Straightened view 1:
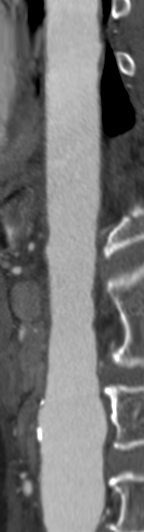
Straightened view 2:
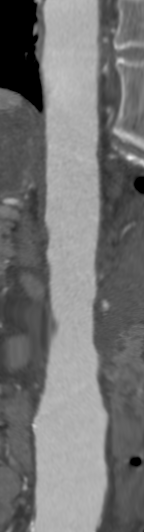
CT angiography: the aorta straightened along its center line, two perpendicular views.
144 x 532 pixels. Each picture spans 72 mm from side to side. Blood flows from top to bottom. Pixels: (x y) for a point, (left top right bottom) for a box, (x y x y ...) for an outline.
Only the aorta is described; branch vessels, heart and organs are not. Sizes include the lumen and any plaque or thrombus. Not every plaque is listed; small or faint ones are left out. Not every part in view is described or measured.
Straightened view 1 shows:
Aorta from the descending thoracic part to the abdominal part (44 0 102 343): wider than usual in the abdominal part, greatest width here about 28 mm.
Abdominal aorta (36 340 107 531): aneurysm, up to about 34 mm wide on this picture. Calcified plaque: (39 435); (42 402).
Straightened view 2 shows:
Aorta from the descending thoracic part to the abdominal part (41 0 100 343): wider than usual in the abdominal part, greatest width here about 28 mm.
Abdominal aorta (29 338 107 531): aneurysmal, up to about 36 mm wide on this picture.
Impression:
Mild dilatation of the abdominal aorta. Aneurysm of the abdominal aorta. Calcified plaque.